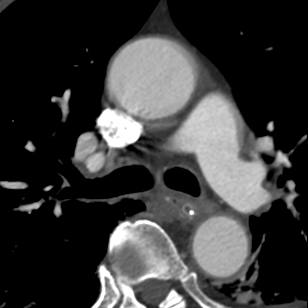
Transverse CT angiography image through the chest.
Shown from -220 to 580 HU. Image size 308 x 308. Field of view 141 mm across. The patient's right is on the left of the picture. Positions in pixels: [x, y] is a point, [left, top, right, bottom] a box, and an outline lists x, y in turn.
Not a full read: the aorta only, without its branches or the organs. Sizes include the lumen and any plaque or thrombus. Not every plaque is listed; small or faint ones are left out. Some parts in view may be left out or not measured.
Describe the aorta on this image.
Ascending aorta: [108, 39, 194, 118]
- finding: borderline in width, below aneurysm size; no dissection or stenosis
- size: diameter about 38 mm
Descending aorta: [193, 216, 247, 276]
- finding: single lumen, without aneurysm or stenosis
- size: measuring 28 by 25 mm